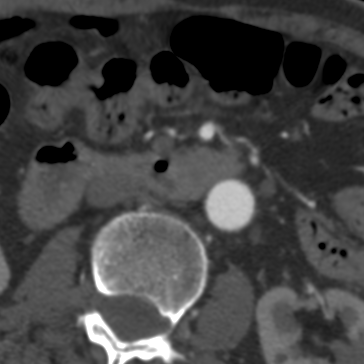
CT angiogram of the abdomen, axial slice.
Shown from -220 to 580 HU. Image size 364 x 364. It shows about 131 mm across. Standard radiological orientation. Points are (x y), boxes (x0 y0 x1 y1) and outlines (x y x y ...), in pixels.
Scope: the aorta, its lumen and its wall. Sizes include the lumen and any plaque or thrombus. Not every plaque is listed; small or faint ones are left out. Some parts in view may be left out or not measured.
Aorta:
Abdominal aorta outline (220 182 241 183 253 199 249 218 238 227 221 227 207 213 209 193): no aneurysm, dissection or stenosis, measuring 17 by 16 mm.
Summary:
No aneurysm, dissection or stenosis here.